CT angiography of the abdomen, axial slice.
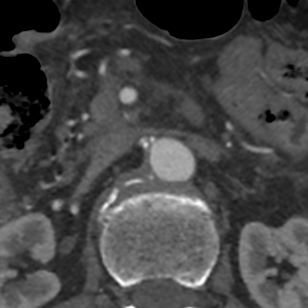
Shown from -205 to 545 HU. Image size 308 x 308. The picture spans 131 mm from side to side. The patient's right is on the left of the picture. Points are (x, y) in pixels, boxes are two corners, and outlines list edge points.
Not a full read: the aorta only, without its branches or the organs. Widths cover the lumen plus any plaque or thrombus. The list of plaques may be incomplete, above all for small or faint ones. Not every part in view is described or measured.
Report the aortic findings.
Abdominal aorta (147, 140)-(193, 180): no aneurysm, dissection or stenosis, short axis about 16 mm (oblique cut).